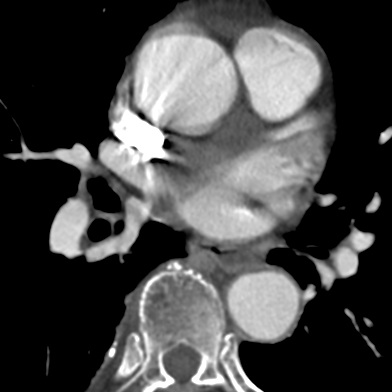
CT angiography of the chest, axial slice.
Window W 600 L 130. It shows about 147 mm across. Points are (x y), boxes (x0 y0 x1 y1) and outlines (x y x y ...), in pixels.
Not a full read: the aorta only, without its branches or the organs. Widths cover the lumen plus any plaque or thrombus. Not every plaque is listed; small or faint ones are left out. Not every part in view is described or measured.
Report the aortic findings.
Proximal ascending aorta outline (175 33 202 36 216 43 233 65 235 92 190 124 155 124 136 103 136 68 143 47 152 38): borderline calibre; not dissected or narrowed, diameter about 36 mm.
Descending thoracic aorta outline (262 272 284 275 297 291 297 308 292 322 274 338 250 335 239 326 228 305 228 292 239 277): no aneurysm, dissection or stenosis, measuring 26 by 25 mm.